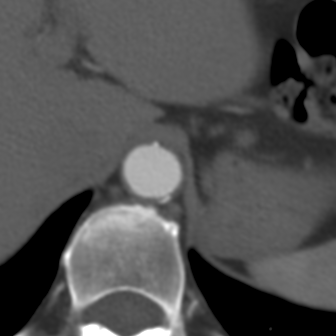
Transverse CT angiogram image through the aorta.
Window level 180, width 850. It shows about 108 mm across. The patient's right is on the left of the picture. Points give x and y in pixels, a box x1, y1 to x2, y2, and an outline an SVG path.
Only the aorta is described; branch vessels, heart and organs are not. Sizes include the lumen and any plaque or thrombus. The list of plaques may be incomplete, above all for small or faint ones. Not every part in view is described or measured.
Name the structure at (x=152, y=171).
Contrast-filled lumen of the aorta.
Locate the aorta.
Outline M143 144H160L179 161L181 180L165 198H145L134 193L123 176L125 158Z.
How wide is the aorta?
19 x 18 mm.
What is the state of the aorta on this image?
Not aneurysmal, dissected or narrowed.
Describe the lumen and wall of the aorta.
Contrast-filled lumen: about 340 HU.